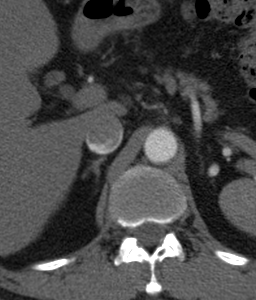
Transverse CT angiogram image through the aorta.
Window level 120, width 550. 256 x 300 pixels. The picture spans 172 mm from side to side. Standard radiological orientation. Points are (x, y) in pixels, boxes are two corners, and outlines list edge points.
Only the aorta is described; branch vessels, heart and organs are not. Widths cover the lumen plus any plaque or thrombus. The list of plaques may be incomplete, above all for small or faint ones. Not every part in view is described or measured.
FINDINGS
Aorta (145, 129)-(176, 161): unremarkable, diameter about 22 mm. Contrast-filled lumen: about 230 HU.
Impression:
Normal aorta here.